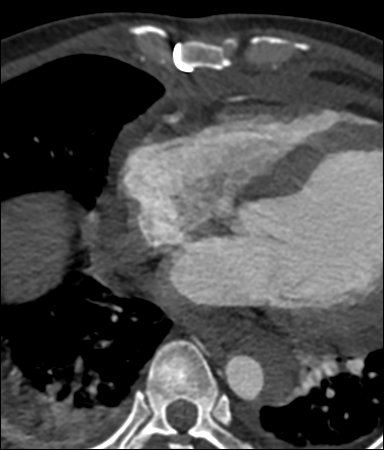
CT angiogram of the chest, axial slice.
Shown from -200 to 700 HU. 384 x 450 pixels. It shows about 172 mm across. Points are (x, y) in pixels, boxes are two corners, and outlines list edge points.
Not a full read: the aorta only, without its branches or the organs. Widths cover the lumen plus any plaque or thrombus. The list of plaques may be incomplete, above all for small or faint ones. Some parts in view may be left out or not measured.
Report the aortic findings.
Descending thoracic aorta outline (253, 332) (272, 332) (282, 336) (291, 345) (296, 356) (296, 374) (291, 385) (283, 393) (272, 398) (244, 399) (237, 395) (227, 382) (225, 366) (228, 356) (243, 336): dissection, diameter about 32 mm. True lumen: outline (231, 356) (251, 357) (260, 365) (263, 386) (254, 399) (244, 399) (237, 395) (227, 382) (225, 366), on the right posterior side, near 370 HU. Non-calcified plaque or thrombus: (276, 358), along the left anterior wall, near 60 HU.